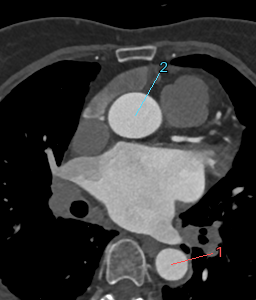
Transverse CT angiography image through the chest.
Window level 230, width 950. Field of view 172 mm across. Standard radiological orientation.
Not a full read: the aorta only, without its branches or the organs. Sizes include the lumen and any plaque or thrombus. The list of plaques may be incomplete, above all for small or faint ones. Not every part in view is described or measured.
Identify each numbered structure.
1. Contrast-filled lumen of the descending aorta.
2. Contrast-filled lumen of the proximal ascending aorta.
No aneurysm, dissection or stenosis here.